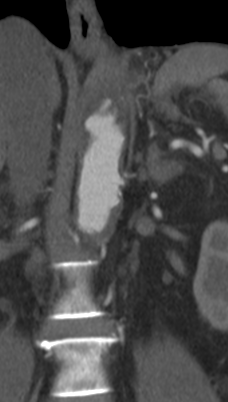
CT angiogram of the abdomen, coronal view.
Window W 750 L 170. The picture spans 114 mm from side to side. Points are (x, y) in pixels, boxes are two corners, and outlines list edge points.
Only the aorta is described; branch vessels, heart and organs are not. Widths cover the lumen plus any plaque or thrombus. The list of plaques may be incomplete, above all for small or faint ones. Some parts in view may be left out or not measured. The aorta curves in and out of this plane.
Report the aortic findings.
Abdominal aorta (73, 90)-(126, 238): non-enhancing wall thickening beside the lumen, cut off-center by this plane. Lumen: outline (95, 114) (112, 115) (121, 133) (122, 143) (117, 159) (117, 173) (122, 182) (118, 184) (115, 192) (118, 202) (111, 205) (101, 229) (87, 232) (79, 223) (79, 185) (84, 156) (94, 140) (91, 130) (86, 127) (86, 121). Wall thickening: outline (81, 119) (85, 120) (85, 127) (90, 130) (93, 140) (83, 156) (82, 164) (79, 165) (76, 157) (82, 145); outline (98, 90) (110, 91) (108, 99) (101, 107) (102, 110) (106, 109) (112, 99) (116, 100) (115, 112) (126, 120) (125, 134) (120, 132) (112, 114) (95, 113) (87, 116) (88, 107) (97, 97); outline (116, 205) (118, 212) (109, 236) (102, 238) (81, 236) (79, 228) (73, 224) (74, 218) (77, 217) (79, 228) (84, 229) (87, 233) (94, 230) (98, 232) (106, 223) (110, 209).